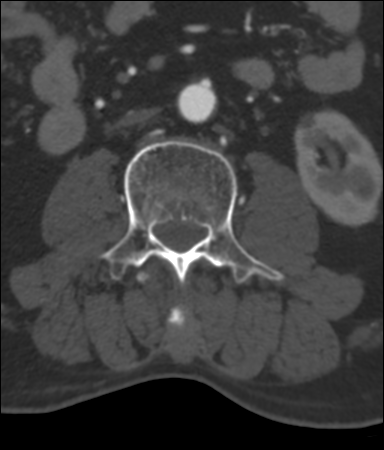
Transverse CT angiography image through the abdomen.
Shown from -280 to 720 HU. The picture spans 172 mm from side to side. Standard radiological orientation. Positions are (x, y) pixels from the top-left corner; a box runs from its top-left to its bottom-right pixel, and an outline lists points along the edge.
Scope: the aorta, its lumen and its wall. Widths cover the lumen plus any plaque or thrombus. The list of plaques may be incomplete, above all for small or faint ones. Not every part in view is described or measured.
Findings:
Abdominal aorta (179, 84)-(218, 123): single lumen, without aneurysm or stenosis, 19 x 18 mm. Patent lumen: outline (192, 84) (204, 84) (215, 98) (212, 110) (202, 120) (190, 120) (180, 110) (180, 95), about 460 HU.
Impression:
No aneurysm, dissection or stenosis here.